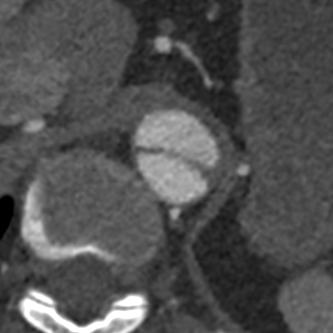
Transverse CT angiogram image through the aorta.
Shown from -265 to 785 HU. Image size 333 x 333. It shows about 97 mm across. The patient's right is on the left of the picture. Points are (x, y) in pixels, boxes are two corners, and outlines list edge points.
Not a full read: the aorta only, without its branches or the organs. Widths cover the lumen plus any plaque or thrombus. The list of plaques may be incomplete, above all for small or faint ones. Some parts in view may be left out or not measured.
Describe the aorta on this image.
Aorta (135, 111)-(217, 202): dissection, 28 x 23 mm. True lumen: outline (163, 151) (182, 157) (199, 170) (206, 181) (201, 195) (187, 202) (172, 202) (149, 183) (140, 170) (138, 155), along the posterior wall, near 410 HU. False lumen: outline (155, 111) (184, 111) (194, 116) (215, 140) (215, 165) (205, 168) (198, 161) (161, 147) (136, 145) (138, 125), on the anterior side, about 380 HU.